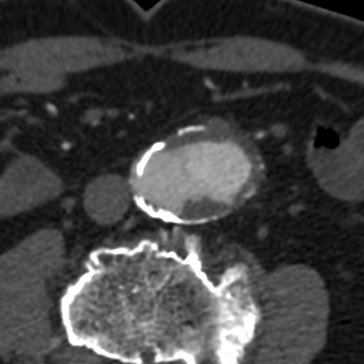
CT angiography of the abdomen, axial slice.
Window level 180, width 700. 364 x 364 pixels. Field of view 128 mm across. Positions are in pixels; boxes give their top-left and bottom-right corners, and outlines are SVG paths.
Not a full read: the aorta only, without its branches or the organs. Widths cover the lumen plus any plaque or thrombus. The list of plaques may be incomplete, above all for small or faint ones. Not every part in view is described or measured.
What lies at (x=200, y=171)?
Patent lumen of the abdominal aorta.
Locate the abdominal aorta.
x1=129 y1=126 x2=260 y2=224.
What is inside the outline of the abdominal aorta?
Patent lumen: (x=200, y=171), near 260 HU. Non-calcified plaque or thrombus: (x=200, y=207), on the left posterior side; (x=208, y=136), on the left anterior side. Wall calcification: (x=157, y=146), along the right wall; (x=165, y=217), on the right posterior side; (x=188, y=129), along the anterior wall.
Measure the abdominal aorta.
Short axis about 33 mm (oblique cut).
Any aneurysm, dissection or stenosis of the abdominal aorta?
Aneurysm.